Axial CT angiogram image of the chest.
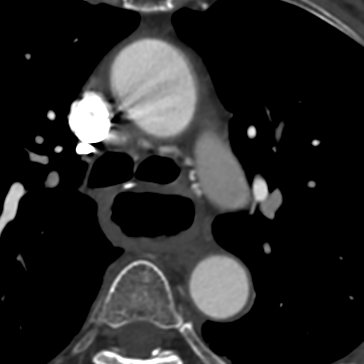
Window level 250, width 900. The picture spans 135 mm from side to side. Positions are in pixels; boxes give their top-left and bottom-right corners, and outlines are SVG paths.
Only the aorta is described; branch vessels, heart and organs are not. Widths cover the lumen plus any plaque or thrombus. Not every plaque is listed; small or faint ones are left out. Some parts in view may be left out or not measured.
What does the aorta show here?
Ascending aorta x1=112 y1=40 x2=194 y2=134: not aneurysmal, dissected or narrowed, about 28 mm wide, cut at a slant.
Descending aorta x1=192 y1=258 x2=247 y2=316: not aneurysmal, dissected or narrowed, about 22 mm across. Contrast-filled lumen: near 410 HU.